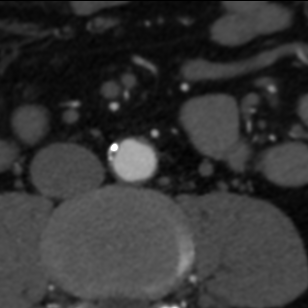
Axial CT angiography image of the abdomen.
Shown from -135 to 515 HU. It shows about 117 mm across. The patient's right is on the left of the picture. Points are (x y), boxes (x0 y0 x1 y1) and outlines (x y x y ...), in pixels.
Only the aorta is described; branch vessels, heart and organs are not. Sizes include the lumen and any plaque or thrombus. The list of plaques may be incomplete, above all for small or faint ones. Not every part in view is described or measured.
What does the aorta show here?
Abdominal aorta: outline (125 139 133 139 153 150 155 166 146 177 124 179 113 168 111 147)
- finding: no aneurysm, dissection or stenosis
- size: measuring 18 by 15 mm
- patent lumen: near 290 HU
- calcified plaque: (114 147), on the right anterior side